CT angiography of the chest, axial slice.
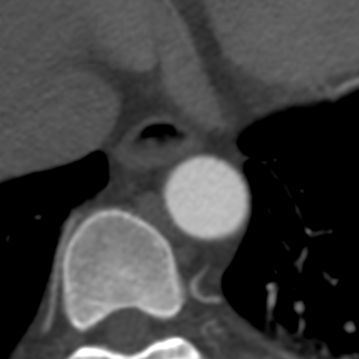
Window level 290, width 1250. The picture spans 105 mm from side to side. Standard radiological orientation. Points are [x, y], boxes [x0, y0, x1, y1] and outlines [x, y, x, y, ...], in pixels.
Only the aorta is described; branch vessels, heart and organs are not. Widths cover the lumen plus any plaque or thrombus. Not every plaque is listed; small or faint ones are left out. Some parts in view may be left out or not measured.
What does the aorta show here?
Descending aorta [165, 156, 246, 237]: unremarkable, 25 x 24 mm.